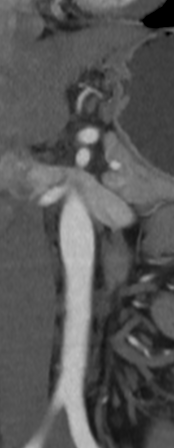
CT angiogram of the abdomen, coronal view.
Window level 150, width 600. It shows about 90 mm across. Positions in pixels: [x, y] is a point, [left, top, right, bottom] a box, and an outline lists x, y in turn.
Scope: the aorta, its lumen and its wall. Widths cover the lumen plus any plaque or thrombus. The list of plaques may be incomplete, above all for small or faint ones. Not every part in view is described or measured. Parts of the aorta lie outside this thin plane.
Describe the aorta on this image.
Abdominal aorta: outline [71, 192, 76, 192, 88, 209, 93, 235, 93, 259, 89, 280, 89, 317, 85, 333, 81, 390, 84, 411, 67, 411, 63, 404, 54, 404, 55, 393, 63, 370, 65, 324, 68, 317, 67, 272, 60, 243, 60, 222, 64, 205]
- finding: normal
- size: up to about 17 mm wide on this picture